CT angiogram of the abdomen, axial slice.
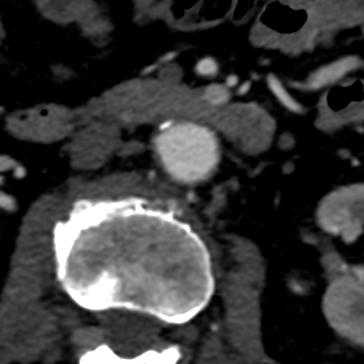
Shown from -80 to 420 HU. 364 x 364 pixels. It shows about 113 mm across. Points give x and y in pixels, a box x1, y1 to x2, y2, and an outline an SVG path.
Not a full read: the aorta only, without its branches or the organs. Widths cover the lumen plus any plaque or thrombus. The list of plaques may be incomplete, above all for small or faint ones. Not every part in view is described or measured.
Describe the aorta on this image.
Abdominal aorta outline M164 121L196 125L210 132L214 163L199 178H177L161 158L159 126Z: single lumen, without aneurysm or stenosis, 20 x 17 mm. Lumen: near 250 HU. Calcified plaque: (x=165, y=125), on the right anterior side.